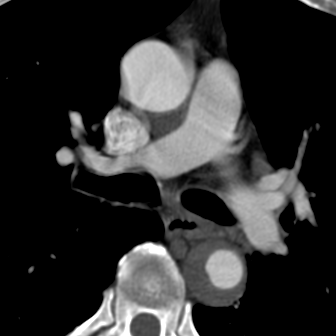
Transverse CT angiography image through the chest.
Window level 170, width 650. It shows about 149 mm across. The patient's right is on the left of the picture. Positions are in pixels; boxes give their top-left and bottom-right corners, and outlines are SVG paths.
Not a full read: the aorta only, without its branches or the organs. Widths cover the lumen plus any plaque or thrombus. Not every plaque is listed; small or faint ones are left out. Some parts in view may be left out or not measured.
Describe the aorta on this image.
Ascending aorta x1=122 y1=42 x2=192 y2=110: single lumen, without aneurysm or stenosis, diameter about 31 mm.
Descending aorta x1=184 y1=240 x2=245 y2=304: non-enhancing thickening of the wall that narrows the lumen, 29 x 27 mm. Patent lumen: (x=224, y=269), on the left anterior side, 35% of the cross-section, near 310 HU. Wall thickening: (x=198, y=279), around most of the circumference, about 40 HU.